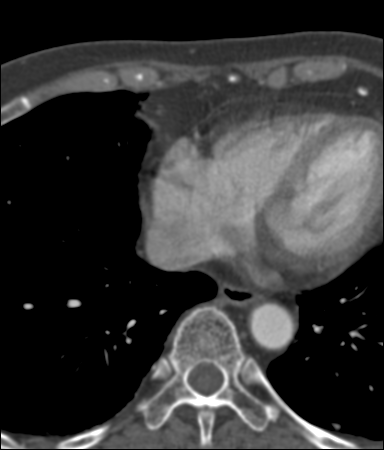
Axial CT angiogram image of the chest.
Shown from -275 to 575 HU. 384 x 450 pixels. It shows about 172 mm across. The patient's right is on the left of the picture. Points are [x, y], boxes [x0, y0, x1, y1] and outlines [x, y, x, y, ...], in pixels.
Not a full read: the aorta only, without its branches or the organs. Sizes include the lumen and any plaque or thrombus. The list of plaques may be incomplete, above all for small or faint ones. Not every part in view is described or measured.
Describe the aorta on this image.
Descending aorta [252, 305, 291, 347]: not aneurysmal, dissected or narrowed, about 19 mm across.